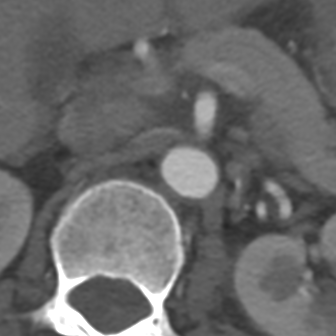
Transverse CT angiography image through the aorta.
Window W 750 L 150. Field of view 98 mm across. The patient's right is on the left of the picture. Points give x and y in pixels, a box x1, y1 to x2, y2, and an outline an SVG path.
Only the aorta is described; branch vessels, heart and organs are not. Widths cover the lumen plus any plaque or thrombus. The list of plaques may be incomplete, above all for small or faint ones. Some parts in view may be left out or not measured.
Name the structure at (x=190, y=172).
Patent lumen of the aorta.
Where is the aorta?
x1=162 y1=147 x2=216 y2=197.
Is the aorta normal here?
No aneurysm, dissection or stenosis.
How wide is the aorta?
17 x 14 mm.
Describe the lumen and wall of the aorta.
Patent lumen: near 300 HU.